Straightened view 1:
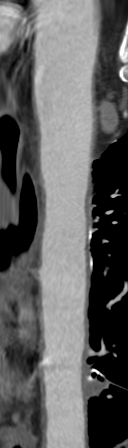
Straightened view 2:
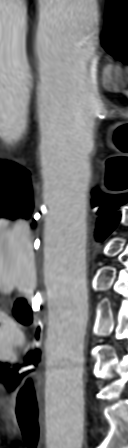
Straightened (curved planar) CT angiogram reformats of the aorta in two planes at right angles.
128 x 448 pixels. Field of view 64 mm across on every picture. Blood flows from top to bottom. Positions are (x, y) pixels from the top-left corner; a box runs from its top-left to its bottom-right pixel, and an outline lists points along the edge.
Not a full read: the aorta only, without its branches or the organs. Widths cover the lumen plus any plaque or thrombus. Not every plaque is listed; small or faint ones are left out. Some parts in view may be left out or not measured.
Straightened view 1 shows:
Aorta from the ascending part to the descending thoracic part: (34, 0)-(98, 447)
- finding: not aneurysmal, dissected or narrowed
- size: greatest width here about 30 mm
- non-calcified plaque or thrombus: outline (41, 377) (45, 383) (44, 400) (41, 398) (39, 383); outline (43, 408) (46, 408) (48, 417) (45, 425) (42, 424); outline (85, 293) (88, 295) (88, 360) (85, 377) (88, 383) (88, 406) (86, 411) (83, 410) (82, 404) (81, 371) (79, 369) (84, 345)
- wall calcification: (90, 378)
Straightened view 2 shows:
Aorta from the ascending part to the descending thoracic part: (32, 0)-(98, 447)
- finding: single lumen, without aneurysm or stenosis
- size: up to about 29 mm wide on this picture
- non-calcified plaque or thrombus: (43, 331); (85, 376)
- wall calcification: (36, 305); (40, 323); (43, 208)
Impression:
No aneurysm, dissection or stenosis here. Atherosclerosis, with calcified plaque and non-calcified plaque or thrombus.